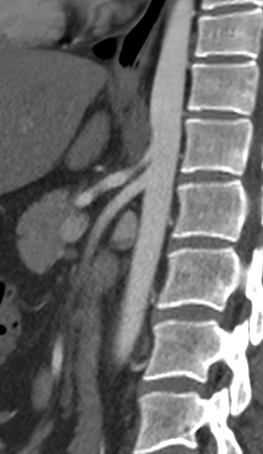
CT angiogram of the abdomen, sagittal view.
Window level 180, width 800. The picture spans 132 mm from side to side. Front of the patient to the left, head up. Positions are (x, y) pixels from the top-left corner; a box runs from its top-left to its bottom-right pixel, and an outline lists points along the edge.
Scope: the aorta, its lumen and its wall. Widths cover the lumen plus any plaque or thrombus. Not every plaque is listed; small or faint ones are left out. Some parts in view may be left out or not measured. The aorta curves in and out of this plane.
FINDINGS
Aorta from the descending thoracic part to the abdominal part outline (179, 0) (191, 0) (192, 13) (167, 219) (144, 306) (140, 310) (138, 330) (130, 350) (118, 351) (147, 192) (136, 182) (150, 164) (145, 155) (153, 141) (153, 87): unremarkable, greatest width here about 15 mm.
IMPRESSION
Normal aorta here.